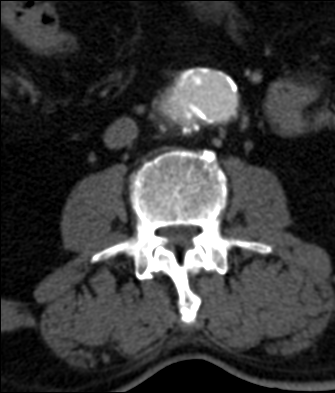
Transverse CT angiogram image through the abdomen.
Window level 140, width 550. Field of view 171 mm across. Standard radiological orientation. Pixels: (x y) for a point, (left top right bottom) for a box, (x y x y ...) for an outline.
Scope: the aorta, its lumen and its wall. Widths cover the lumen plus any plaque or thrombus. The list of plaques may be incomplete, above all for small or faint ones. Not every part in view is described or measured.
Findings:
Abdominal aorta outline (193 68 220 71 233 81 236 86 236 113 225 121 214 123 205 130 178 134 164 129 157 122 152 110 152 100 158 92 168 90 177 76): aneurysm, 45 x 32 mm. Contrast-filled lumen: outline (209 71 222 76 236 94 237 104 231 107 230 116 220 122 191 103 192 112 185 113 189 119 194 116 195 121 186 125 172 120 161 109 168 90 178 83 184 84 192 75 195 76 194 83 199 85 200 76). Non-calcified wall material: outline (164 92 167 93 167 96 161 101 160 109 172 121 180 122 179 131 164 129 155 117 157 101), on the right posterior side; outline (203 121 213 124 205 130 200 130 200 123), on the posterior side. Calcified plaque: (201 115), along the posterior wall; (204 70), on the anterior side; (234 87), on the left anterior side.
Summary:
Aneurysm of the abdominal aorta. Calcified and non-calcified wall material.